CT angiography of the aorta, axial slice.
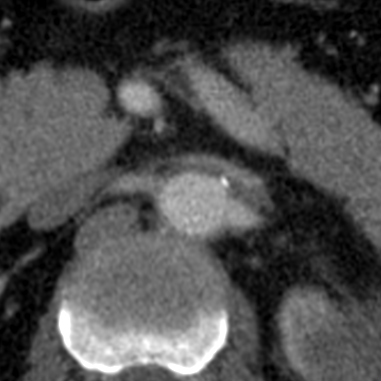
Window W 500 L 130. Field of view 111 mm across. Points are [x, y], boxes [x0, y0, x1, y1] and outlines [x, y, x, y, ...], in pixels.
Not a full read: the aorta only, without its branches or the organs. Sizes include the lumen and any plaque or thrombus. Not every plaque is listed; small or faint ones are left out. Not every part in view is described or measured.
Findings:
Aorta outline [179, 176, 219, 178, 224, 183, 224, 209, 206, 234, 180, 232, 161, 209, 163, 188]: no aneurysm, dissection or stenosis, diameter about 18 mm. Contrast-filled lumen: near 200 HU.
Impression:
No aneurysm, dissection or stenosis here.